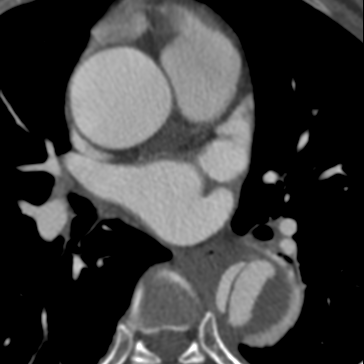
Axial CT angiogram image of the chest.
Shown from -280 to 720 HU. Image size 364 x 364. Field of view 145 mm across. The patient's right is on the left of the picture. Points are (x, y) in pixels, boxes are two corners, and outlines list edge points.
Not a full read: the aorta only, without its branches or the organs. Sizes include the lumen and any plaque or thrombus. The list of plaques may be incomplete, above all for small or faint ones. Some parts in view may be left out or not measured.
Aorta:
Proximal ascending aorta (67, 47)-(165, 152): wider than usual, about 41 mm across.
Descending thoracic aorta (203, 248)-(287, 330): dissection, with two lumens, measuring 37 by 28 mm. True lumen: (222, 292), on the right side, about 380 HU. False lumen: outline (255, 260) (265, 260) (274, 272) (261, 285) (250, 308) (249, 318) (240, 325) (234, 325) (230, 321) (230, 300) (240, 274) (231, 279) (230, 267) (240, 262) (247, 265), near 360 HU. Non-calcified wall material: outline (234, 248) (247, 248) (250, 258) (234, 262) (222, 274) (215, 299) (208, 301) (204, 297) (203, 271) (213, 264) (212, 260) (218, 260), along the right anterior wall; outline (278, 274) (287, 277) (286, 309) (272, 325) (254, 330) (251, 327) (253, 311) (267, 289) (265, 282) (268, 277), along the left posterior wall.
Impression:
Mild dilatation of the proximal ascending aorta. Dissection of the descending thoracic aorta. The ascending aorta is spared here and on the rest of the scan: Stanford type B.